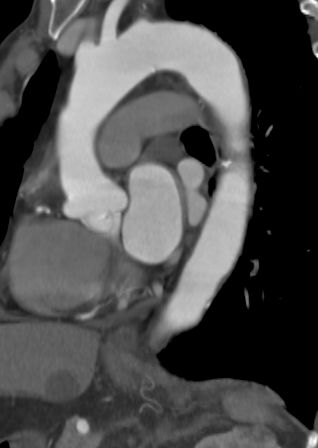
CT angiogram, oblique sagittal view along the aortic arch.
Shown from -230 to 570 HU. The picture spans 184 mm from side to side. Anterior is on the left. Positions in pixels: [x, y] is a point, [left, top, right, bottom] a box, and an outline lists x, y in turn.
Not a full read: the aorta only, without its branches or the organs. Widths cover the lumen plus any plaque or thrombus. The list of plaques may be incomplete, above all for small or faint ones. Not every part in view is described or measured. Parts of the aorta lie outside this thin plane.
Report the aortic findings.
Aorta from the ascending part to the descending thoracic part outline [146, 21, 206, 29, 231, 51, 245, 95, 242, 150, 232, 148, 228, 127, 183, 74, 156, 70, 127, 91, 95, 129, 95, 160, 121, 191, 64, 191, 58, 129, 76, 71, 75, 55]: mild dilatation in the descending part, up to about 34 mm wide on this picture.
Descending aorta outline [225, 153, 234, 153, 236, 156, 232, 160, 235, 163, 240, 160, 245, 164, 247, 173, 249, 199, 240, 247, 197, 320, 193, 324, 169, 330, 164, 322, 162, 330, 166, 309, 202, 233, 220, 188, 222, 175, 229, 171, 225, 166, 229, 164, 222, 160]: single lumen, without aneurysm or stenosis, up to about 23 mm wide on this picture.